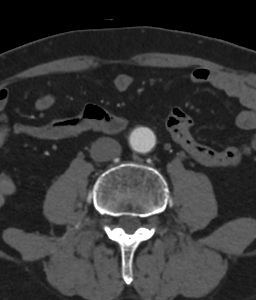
CT angiogram of the abdomen, axial slice.
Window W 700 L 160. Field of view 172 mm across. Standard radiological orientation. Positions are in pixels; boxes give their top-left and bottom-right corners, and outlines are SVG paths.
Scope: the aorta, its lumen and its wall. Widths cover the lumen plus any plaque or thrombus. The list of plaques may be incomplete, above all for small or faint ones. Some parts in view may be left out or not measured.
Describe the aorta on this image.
Abdominal aorta outline M138 128L148 129L154 137L153 145L146 151L136 150L131 144V135Z: single lumen, without aneurysm or stenosis, measuring 16 by 16 mm. Contrast-filled lumen: near 300 HU.